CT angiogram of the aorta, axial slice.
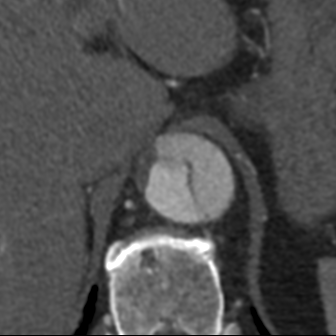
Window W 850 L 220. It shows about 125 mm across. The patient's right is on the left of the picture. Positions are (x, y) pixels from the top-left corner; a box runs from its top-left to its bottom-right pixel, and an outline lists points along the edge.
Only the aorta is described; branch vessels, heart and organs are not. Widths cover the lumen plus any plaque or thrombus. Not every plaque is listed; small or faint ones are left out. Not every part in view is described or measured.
Aorta:
Aorta (138, 134)-(231, 221): dissection, diameter about 34 mm. True lumen: (168, 191), along the right posterior wall, near 320 HU. False lumen: outline (180, 134) (211, 143) (224, 156) (229, 167) (231, 196) (214, 218) (209, 218) (207, 212) (203, 220) (198, 218) (198, 194) (192, 177) (192, 163) (173, 162) (170, 155) (156, 151) (155, 145) (160, 138), along the left anterior wall, near 260 HU. Non-calcified wall material: outline (151, 145) (159, 156) (166, 156) (167, 159) (157, 160) (150, 167) (148, 182) (142, 189) (138, 181) (138, 167), on the right side, about 40 HU.
IMPRESSION
Dissection of the aorta.